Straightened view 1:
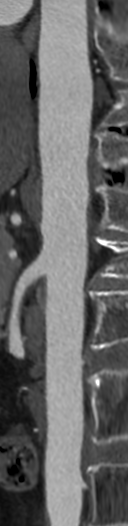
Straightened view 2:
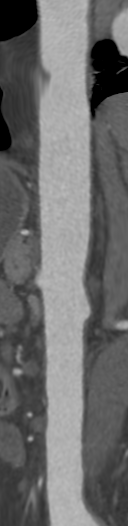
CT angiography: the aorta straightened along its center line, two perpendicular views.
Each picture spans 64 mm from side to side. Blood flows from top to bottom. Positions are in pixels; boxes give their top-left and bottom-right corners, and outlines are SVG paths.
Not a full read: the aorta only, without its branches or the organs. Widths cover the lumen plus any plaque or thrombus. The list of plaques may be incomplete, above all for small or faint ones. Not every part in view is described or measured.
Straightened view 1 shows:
Aorta from the descending thoracic part to the abdominal part: outline M42 0H85L86 54L91 82L85 158L88 192L86 263L81 287L82 433L78 465L81 504L77 525H51L46 492L48 280L42 272L40 258L44 242L40 221L44 186L39 138Z
- finding: no aneurysm, dissection or stenosis
- size: greatest width here about 26 mm
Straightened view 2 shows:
Aorta from the descending thoracic part to the abdominal part: outline M39 0L88 1L84 20L87 46L83 73L88 107L89 222L81 282L89 312L80 330V499L96 525H52L48 499V356L45 301L37 278L43 265L39 190L40 104L45 82L49 84L51 74L42 65Z
- finding: single lumen, without aneurysm or stenosis
- size: up to about 24 mm wide on this picture
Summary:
No aneurysm, dissection or stenosis here.